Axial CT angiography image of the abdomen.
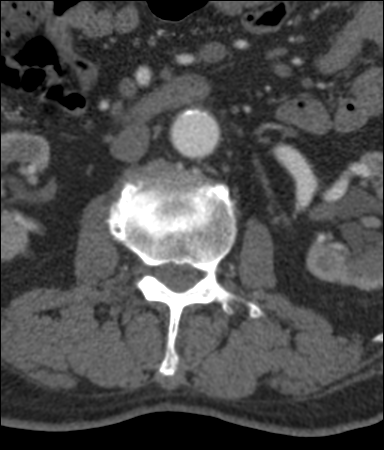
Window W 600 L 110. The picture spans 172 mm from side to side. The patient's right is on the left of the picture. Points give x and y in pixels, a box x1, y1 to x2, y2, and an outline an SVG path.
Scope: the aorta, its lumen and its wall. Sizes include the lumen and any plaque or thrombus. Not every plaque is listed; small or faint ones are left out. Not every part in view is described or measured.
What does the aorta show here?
[{"segment": "abdominal aorta", "location": "x1=173 y1=110 x2=218 y2=155", "finding": "single lumen, without aneurysm or stenosis", "size": "about 21 mm across", "calcified plaque": "(x=189, y=112), along the anterior wall"}]